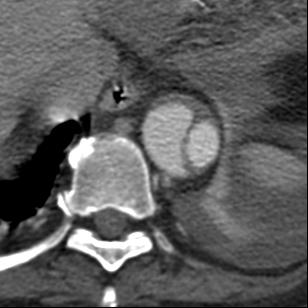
Transverse CT angiography image through the chest.
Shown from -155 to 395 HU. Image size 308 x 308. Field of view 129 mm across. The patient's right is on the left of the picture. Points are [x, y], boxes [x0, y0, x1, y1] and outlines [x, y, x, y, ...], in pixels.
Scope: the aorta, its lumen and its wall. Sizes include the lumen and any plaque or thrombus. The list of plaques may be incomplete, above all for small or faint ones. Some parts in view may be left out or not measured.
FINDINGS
Descending aorta outline [174, 94, 190, 95, 200, 100, 208, 108, 216, 128, 217, 149, 214, 157, 193, 173, 169, 173, 153, 160, 145, 144, 143, 125, 150, 108, 158, 100]: dissection, with two lumens, diameter about 33 mm. True lumen: outline [206, 121, 216, 129, 217, 149, 209, 162, 196, 166, 188, 158, 187, 143, 190, 140, 190, 131, 196, 128, 196, 124], along the left posterior wall, near 230 HU. False lumen: outline [175, 103, 184, 105, 192, 117, 179, 148, 179, 155, 184, 161, 181, 166, 185, 171, 182, 174, 169, 173, 156, 163, 148, 152, 143, 135, 143, 126, 150, 111], along the right wall, near 210 HU. Non-calcified plaque or thrombus: [186, 139]; [189, 167], on the posterior side; [201, 113], on the anterior side.
Summary:
Dissection of the descending aorta.